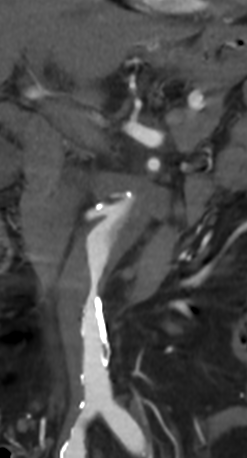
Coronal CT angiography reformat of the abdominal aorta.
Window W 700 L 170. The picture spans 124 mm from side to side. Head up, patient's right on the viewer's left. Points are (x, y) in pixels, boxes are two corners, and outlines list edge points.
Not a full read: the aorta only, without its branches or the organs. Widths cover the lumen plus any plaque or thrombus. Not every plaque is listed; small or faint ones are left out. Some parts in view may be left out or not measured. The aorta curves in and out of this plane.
Findings:
Abdominal aorta outline (136, 188) (147, 193) (151, 204) (139, 206) (149, 216) (118, 256) (107, 260) (92, 301) (111, 396) (130, 416) (72, 417) (81, 400) (73, 394) (77, 385) (61, 324) (63, 267) (95, 223) (91, 215) (116, 203) (112, 198) (121, 190): dissection, with two lumens, up to about 20 mm wide on this picture. True lumen: (98, 391). False lumen: outline (84, 239) (91, 287) (80, 326) (83, 371) (79, 373) (79, 381) (84, 386) (84, 399) (81, 400) (74, 393) (77, 385) (73, 383) (68, 362) (70, 345) (61, 324) (64, 319) (61, 316) (61, 278) (64, 265) (72, 261) (74, 251); outline (97, 215) (104, 215) (105, 218) (94, 227) (93, 218); outline (136, 188) (144, 188) (147, 193) (145, 203) (139, 206) (146, 216) (143, 226) (138, 228) (130, 238) (130, 242) (120, 246) (117, 250) (117, 257) (108, 259) (109, 233) (115, 226) (115, 222) (124, 214) (132, 199) (131, 191). Very bright spots ring the wall: stent struts or dense calcium.
Impression:
Dissection of the abdominal aorta.